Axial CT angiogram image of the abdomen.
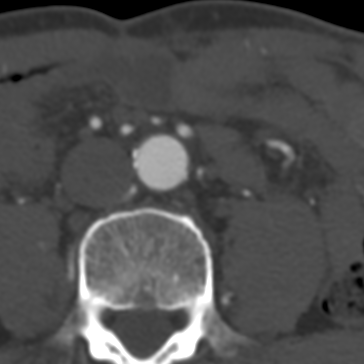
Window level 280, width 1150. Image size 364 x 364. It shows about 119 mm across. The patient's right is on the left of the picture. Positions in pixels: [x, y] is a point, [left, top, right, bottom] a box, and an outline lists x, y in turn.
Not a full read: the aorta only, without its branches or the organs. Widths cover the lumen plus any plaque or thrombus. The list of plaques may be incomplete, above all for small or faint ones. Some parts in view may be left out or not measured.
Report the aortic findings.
Abdominal aorta [132, 138, 186, 186]: single lumen, without aneurysm or stenosis, diameter about 17 mm. Patent lumen: near 480 HU.